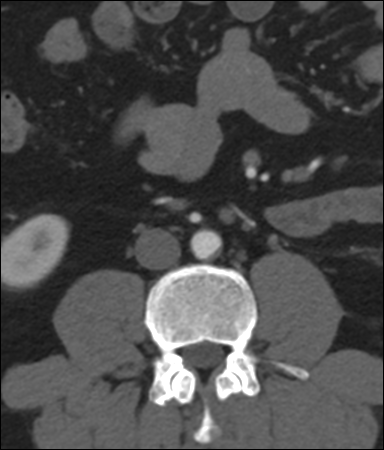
CT angiography of the abdomen, axial slice.
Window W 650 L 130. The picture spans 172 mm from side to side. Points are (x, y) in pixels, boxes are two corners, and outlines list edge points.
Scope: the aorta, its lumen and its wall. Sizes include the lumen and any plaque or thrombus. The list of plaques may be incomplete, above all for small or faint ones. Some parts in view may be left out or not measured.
Findings:
Abdominal aorta (195, 233)-(216, 255): unremarkable, diameter about 10 mm.
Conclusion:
Normal aorta here.